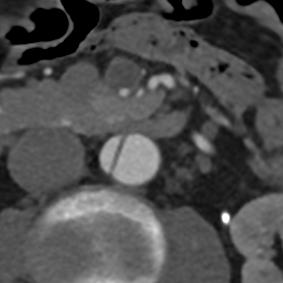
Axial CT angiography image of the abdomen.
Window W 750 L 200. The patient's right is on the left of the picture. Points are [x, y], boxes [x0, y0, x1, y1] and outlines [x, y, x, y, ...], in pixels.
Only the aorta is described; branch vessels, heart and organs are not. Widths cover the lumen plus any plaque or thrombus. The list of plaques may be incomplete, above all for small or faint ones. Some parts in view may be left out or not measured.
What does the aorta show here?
Abdominal aorta outline [122, 130, 134, 130, 151, 143, 155, 175, 140, 185, 120, 189, 112, 176, 101, 168, 99, 153, 103, 145]: dissection, with two lumens. True lumen: outline [111, 137, 116, 139, 116, 147, 111, 166, 105, 172, 101, 168, 99, 154], along the right wall, near 310 HU. False lumen: [133, 165], near 310 HU.